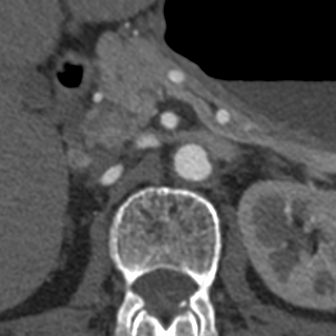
CT angiography of the abdomen, axial slice.
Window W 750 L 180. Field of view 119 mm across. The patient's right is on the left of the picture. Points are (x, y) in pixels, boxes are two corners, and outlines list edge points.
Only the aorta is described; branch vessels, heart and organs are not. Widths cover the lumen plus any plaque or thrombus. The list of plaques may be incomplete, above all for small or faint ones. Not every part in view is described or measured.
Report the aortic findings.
Abdominal aorta: (175, 144)-(210, 181)
- finding: not aneurysmal, dissected or narrowed
- size: 14 x 12 mm